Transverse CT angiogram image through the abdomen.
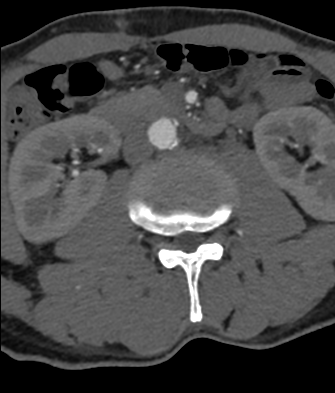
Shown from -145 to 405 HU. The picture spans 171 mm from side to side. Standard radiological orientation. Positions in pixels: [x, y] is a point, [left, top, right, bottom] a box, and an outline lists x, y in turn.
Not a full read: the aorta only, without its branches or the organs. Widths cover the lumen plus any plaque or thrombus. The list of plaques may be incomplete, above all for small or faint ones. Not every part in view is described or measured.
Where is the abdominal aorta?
[149, 119, 176, 147].
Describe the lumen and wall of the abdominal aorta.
Contrast-filled lumen: about 220 HU.
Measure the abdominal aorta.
15 x 13 mm.
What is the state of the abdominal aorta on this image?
Single lumen, without aneurysm or stenosis.